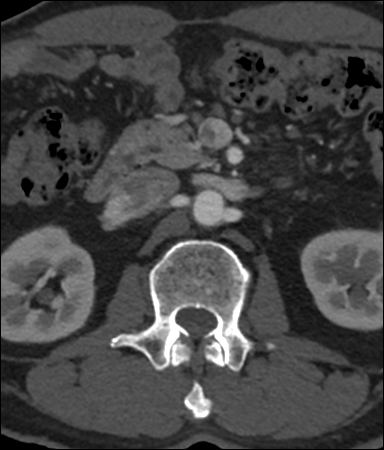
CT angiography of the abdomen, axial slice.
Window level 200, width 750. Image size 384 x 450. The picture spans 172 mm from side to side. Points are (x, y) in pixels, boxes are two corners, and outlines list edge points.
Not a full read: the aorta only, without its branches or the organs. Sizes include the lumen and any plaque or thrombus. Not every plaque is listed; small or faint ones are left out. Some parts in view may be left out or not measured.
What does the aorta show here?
Abdominal aorta: outline (202, 191) (215, 191) (222, 198) (221, 215) (213, 224) (203, 224) (195, 218) (195, 198)
- finding: no aneurysm, dissection or stenosis
- size: measuring 16 by 13 mm